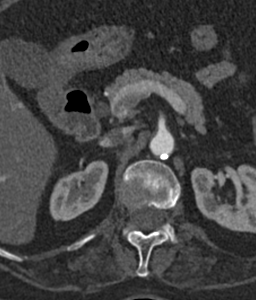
CT angiogram of the abdomen, axial slice.
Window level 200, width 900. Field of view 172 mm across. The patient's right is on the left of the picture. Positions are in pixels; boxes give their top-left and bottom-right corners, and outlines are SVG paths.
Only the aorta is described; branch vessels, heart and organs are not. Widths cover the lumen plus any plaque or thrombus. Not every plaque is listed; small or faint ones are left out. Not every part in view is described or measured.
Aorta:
Abdominal aorta outline M159 130L167 131L173 139V147L165 159H161L150 147L152 139Z: not aneurysmal, dissected or narrowed, short axis about 15 mm (oblique cut). Wall calcification: (x=164, y=156), along the posterior wall.
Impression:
No aneurysm, dissection or stenosis here. Atherosclerosis, with calcified plaque.